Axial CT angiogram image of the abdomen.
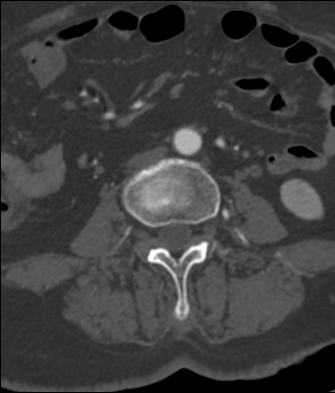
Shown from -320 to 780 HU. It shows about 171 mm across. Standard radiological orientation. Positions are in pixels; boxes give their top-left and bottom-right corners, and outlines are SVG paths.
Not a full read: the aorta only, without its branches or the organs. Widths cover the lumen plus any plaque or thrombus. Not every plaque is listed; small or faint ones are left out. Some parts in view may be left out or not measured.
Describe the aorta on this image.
Abdominal aorta: x1=176 y1=130 x2=199 y2=152
- finding: single lumen, without aneurysm or stenosis
- size: measuring 13 by 12 mm
- lumen: about 440 HU